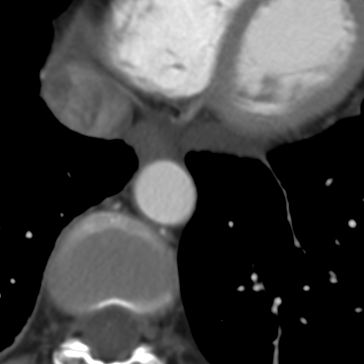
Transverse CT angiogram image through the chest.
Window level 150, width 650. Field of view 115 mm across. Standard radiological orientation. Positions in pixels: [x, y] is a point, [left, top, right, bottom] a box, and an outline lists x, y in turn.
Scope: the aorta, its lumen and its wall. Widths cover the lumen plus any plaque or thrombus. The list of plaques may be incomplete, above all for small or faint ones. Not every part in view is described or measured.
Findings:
Descending thoracic aorta outline [156, 159, 175, 161, 191, 177, 195, 202, 189, 217, 179, 224, 157, 224, 139, 209, 135, 198, 137, 176]: single lumen, without aneurysm or stenosis, diameter about 20 mm. Contrast-filled lumen: about 280 HU.
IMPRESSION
No aneurysm, dissection or stenosis here.